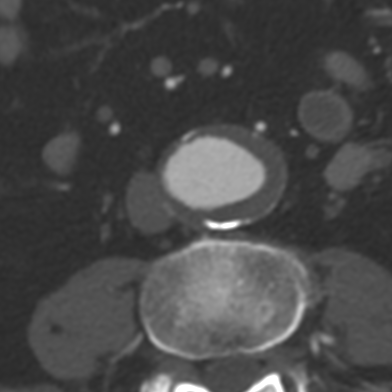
Axial CT angiogram image of the abdomen.
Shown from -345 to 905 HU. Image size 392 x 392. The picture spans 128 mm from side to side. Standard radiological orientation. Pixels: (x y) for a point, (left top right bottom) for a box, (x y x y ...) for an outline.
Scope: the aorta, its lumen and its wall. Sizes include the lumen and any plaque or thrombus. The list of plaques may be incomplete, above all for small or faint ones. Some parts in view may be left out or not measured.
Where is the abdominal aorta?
Outline (211 124 247 128 261 134 276 149 282 167 278 194 244 224 224 232 212 232 202 224 189 224 170 215 164 209 164 196 160 191 160 169).
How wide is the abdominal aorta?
Measuring 41 by 33 mm.
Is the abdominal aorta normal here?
Aneurysmal dilatation.
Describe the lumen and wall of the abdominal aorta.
Lumen: outline (201 136 215 136 217 146 220 140 226 140 257 161 262 168 257 188 245 197 210 209 191 207 175 197 166 188 164 171 183 146), near 470 HU. Non-calcified plaque or thrombus: outline (211 124 247 128 254 138 262 135 278 153 282 180 278 194 255 213 189 224 168 207 165 191 191 208 210 210 245 198 258 189 263 179 260 163 241 148 216 135 201 134 201 130), on the left side. Calcified plaque: (228 225), along the posterior wall.